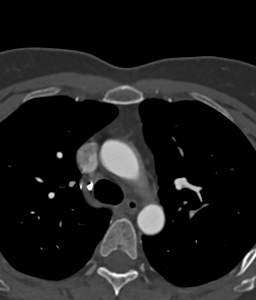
CT angiogram of the chest, axial slice.
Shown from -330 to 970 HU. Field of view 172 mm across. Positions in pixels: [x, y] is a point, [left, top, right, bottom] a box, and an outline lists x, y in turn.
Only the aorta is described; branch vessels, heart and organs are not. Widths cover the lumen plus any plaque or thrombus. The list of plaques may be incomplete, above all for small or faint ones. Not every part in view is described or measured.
FINDINGS
Ascending aorta [100, 140, 139, 179]: unremarkable, about 21 mm wide, cut at a slant. Contrast-filled lumen: about 630 HU.
Descending aorta [137, 204, 163, 233]: normal, about 18 mm wide, cut at a slant.
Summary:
Normal aorta here.